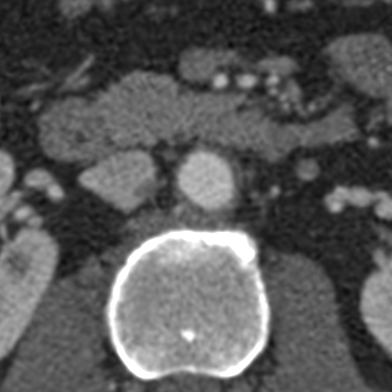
Axial CT angiography image of the abdomen.
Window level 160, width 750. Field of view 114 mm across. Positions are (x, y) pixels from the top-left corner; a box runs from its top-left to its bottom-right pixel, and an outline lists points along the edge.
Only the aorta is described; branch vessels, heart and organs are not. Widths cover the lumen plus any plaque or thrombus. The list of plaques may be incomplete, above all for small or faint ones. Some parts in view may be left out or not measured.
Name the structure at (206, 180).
Patent lumen of the abdominal aorta.
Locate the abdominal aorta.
Outline (200, 149) (223, 149) (240, 166) (240, 189) (218, 213) (196, 213) (179, 196) (179, 170).
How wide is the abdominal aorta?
About 19 mm across.
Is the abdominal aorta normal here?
Wall thickening from plaque or thrombus, without a tight stenosis.
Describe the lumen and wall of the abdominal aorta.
Patent lumen: outline (200, 150) (212, 152) (228, 165) (233, 177) (233, 196) (228, 206) (202, 208) (179, 187) (177, 175) (181, 166), taking 75% of the vessel's area, about 290 HU. Non-calcified plaque or thrombus: outline (215, 149) (223, 149) (240, 166) (238, 191) (234, 190) (229, 165) (214, 153), on the left anterior side.